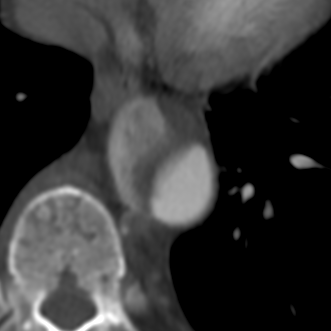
Transverse CT angiography image through the chest.
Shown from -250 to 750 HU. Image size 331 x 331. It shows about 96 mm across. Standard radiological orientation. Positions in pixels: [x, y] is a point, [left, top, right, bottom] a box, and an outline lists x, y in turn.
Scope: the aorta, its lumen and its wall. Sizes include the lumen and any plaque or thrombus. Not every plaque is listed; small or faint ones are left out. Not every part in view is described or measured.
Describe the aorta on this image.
Descending thoracic aorta [111, 99, 211, 222]: dissected, with a true and a false lumen, about 28 mm wide, cut at a slant. True lumen: [183, 191], along the left posterior wall, about 400 HU. False lumen: outline [143, 99, 154, 100, 163, 127, 131, 166, 131, 183, 139, 198, 138, 205, 131, 207, 118, 191, 116, 169, 111, 162, 111, 131, 116, 120], on the right anterior side, about 180 HU. Non-calcified wall material: outline [158, 101, 181, 108, 193, 120, 200, 145, 158, 173, 151, 196, 151, 215, 146, 215, 137, 209, 141, 198, 132, 183, 132, 166, 164, 127], near 30 HU.